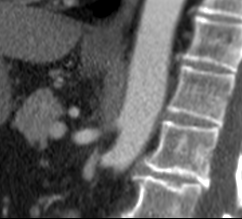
Sagittal CT angiography reformat of the abdominal aorta.
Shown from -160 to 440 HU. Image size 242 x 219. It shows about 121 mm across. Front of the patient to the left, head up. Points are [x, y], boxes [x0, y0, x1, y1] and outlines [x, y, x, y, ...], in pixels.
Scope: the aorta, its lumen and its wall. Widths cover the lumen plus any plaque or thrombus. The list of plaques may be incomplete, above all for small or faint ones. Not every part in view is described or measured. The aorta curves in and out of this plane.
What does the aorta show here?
Aorta from the descending thoracic part to the abdominal part outline [144, 0, 184, 0, 184, 3, 180, 10, 179, 23, 175, 24, 171, 37, 160, 110, 147, 140, 136, 157, 123, 168, 116, 168, 108, 159, 121, 133, 116, 119, 125, 103, 130, 65, 133, 60, 131, 54, 133, 37]: no aneurysm, dissection or stenosis, greatest width here about 19 mm.